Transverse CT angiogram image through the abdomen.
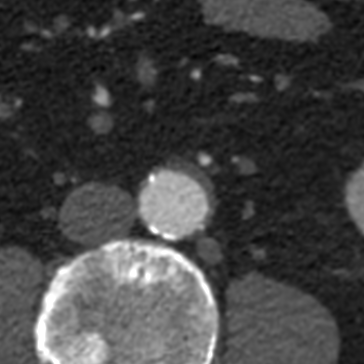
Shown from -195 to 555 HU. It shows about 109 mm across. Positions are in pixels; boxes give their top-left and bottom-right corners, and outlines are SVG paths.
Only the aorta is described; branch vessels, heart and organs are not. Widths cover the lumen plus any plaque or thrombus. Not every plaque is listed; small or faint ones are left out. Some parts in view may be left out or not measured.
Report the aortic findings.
Abdominal aorta x1=141 y1=161 x2=214 y2=236: single lumen, without aneurysm or stenosis, diameter about 23 mm. Patent lumen: outline M162 170L193 179L205 194L207 211L198 213V226L188 234L181 235L177 227L169 228L154 218L141 216V193Z. Non-calcified wall material: outline M171 161L192 163L200 171V179L196 181L170 169H161L151 177L146 174L150 168Z, along the anterior wall; (x=210, y=196), on the left side. Wall calcification: (x=154, y=230), on the right posterior side.